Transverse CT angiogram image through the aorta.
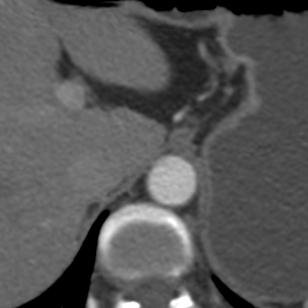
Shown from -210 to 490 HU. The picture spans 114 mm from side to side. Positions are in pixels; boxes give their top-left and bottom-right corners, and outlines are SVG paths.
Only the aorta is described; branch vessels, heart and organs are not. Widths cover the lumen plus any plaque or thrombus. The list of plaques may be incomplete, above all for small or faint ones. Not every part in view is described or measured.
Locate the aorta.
x1=149 y1=156 x2=194 y2=204.
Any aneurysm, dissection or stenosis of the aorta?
Normal.
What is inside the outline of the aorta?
Contrast-filled lumen: about 280 HU.
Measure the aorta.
18 x 17 mm.